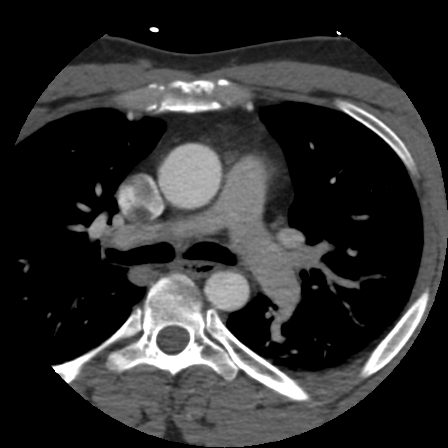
CT of the chest, axial slice.
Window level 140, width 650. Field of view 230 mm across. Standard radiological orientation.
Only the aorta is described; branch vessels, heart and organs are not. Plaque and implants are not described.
Aortic parts shown: ascending aorta and descending thoracic aorta.
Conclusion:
Arterial phase. Attenuation in the aorta is near 250 HU. Normal aorta.